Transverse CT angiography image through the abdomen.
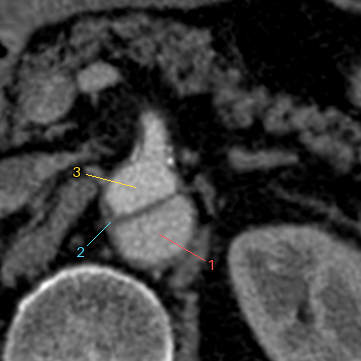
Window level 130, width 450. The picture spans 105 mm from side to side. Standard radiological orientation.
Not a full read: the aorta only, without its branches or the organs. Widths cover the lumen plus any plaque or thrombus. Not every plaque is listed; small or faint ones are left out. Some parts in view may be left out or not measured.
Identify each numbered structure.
1. False lumen of the abdominal aorta.
2. Non-calcified wall material in the abdominal aorta.
3. True lumen of the abdominal aorta.
Dissection of the abdominal aorta.